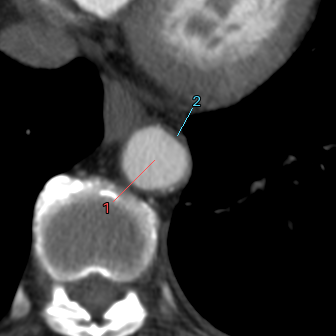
Transverse CT angiogram image through the chest.
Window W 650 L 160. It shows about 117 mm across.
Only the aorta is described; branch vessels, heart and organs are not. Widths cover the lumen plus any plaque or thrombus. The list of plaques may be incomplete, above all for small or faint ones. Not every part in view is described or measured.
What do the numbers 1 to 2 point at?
1. Contrast-filled lumen of the descending aorta.
2. Non-calcified wall material in the descending aorta.
No aneurysm, dissection or stenosis here. Atherosclerosis, with non-calcified plaque or thrombus.